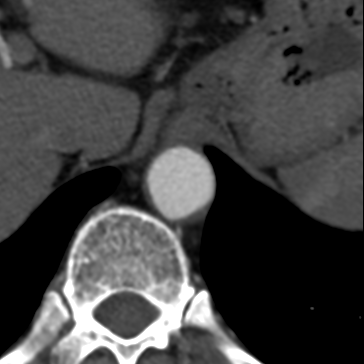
CT angiogram of the aorta, axial slice.
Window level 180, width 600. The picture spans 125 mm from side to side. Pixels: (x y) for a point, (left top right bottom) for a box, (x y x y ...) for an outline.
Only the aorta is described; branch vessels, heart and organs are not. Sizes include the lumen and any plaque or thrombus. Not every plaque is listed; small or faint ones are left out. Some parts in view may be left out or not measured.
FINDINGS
Aorta outline (177 147 196 152 209 165 213 175 211 200 207 208 191 220 167 218 155 210 143 194 143 179 151 165 167 149): not aneurysmal, dissected or narrowed, about 25 mm across. Patent lumen: near 300 HU.
Summary:
No aneurysm, dissection or stenosis here.